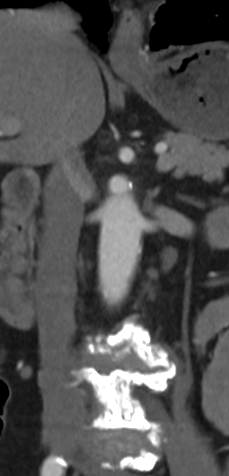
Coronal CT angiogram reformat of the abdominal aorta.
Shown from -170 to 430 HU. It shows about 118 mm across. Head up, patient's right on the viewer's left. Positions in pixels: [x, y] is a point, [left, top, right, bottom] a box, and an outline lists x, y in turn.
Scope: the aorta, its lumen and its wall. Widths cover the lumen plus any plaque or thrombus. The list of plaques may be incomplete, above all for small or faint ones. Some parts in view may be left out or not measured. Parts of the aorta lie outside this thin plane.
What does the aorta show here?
Abdominal aorta: [98, 179, 141, 301]
- finding: single lumen, without aneurysm or stenosis
- size: up to about 21 mm wide on this picture
- non-calcified wall material: [136, 266]
- calcified plaque: [130, 185]